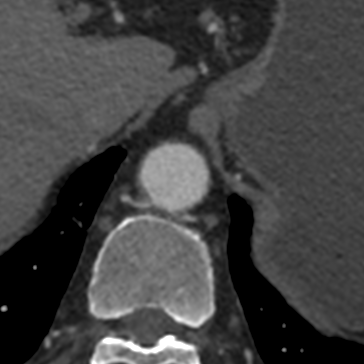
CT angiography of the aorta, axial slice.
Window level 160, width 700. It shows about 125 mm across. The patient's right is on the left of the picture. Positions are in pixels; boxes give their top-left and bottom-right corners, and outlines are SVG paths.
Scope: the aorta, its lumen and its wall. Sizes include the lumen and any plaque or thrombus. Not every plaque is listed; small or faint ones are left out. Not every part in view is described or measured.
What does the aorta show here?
Aorta: x1=142 y1=145 x2=207 y2=210
- finding: single lumen, without aneurysm or stenosis
- size: 23 x 23 mm